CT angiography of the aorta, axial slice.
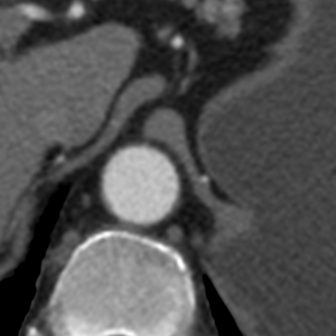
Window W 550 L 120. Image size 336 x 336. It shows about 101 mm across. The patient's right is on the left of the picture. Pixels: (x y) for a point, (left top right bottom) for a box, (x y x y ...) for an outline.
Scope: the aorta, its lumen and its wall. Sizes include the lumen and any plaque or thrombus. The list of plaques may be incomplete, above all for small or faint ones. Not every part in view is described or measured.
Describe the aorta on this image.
Aorta (104 146 177 221): not aneurysmal, dissected or narrowed, measuring 23 by 22 mm. Lumen: near 250 HU.